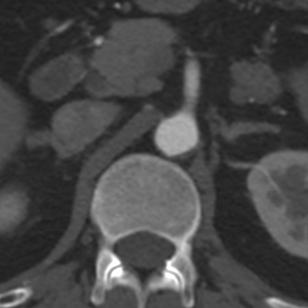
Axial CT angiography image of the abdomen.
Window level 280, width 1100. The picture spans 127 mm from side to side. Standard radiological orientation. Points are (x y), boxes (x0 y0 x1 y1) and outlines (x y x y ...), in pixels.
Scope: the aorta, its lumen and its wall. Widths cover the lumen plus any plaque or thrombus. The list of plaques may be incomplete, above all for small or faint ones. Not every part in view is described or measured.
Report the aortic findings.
Abdominal aorta: (155 116 198 155)
- finding: single lumen, without aneurysm or stenosis
- size: 19 x 16 mm